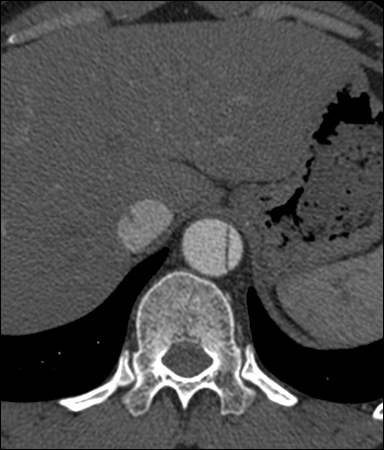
CT angiography of the aorta, axial slice.
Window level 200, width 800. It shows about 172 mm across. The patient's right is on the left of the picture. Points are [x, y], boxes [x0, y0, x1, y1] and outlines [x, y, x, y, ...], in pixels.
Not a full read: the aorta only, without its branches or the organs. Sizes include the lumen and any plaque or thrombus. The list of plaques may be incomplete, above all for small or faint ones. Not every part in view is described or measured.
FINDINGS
Aorta outline [198, 221, 220, 221, 236, 231, 240, 240, 240, 256, 225, 272, 201, 272, 186, 258, 183, 249, 185, 234]: dissection, with two lumens, measuring 26 by 24 mm. True lumen: outline [230, 228, 236, 231, 240, 240, 240, 256, 232, 267, 228, 266], along the left wall, near 310 HU. False lumen: outline [198, 221, 220, 221, 225, 224, 224, 272, 201, 272, 186, 258, 183, 245, 185, 234], about 290 HU.
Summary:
Dissection of the aorta.